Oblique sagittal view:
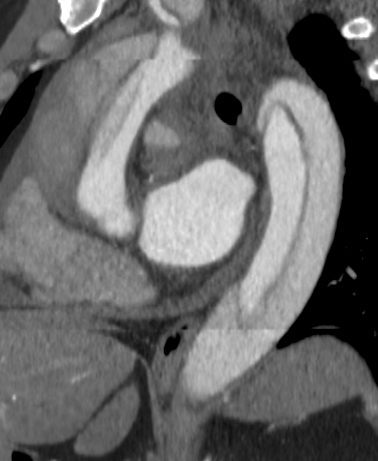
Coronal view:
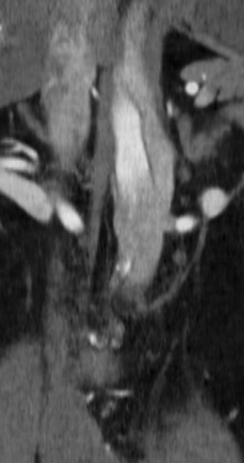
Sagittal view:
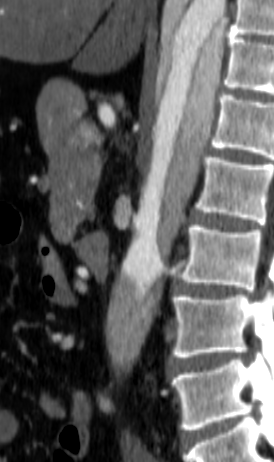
CT of the aorta, lengthwise reformats of the chest and abdomen.
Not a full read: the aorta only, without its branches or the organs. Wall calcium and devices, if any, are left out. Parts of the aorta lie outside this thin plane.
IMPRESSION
Arterial phase. Taken as a whole, the scan shows an untreated aortic dissection.